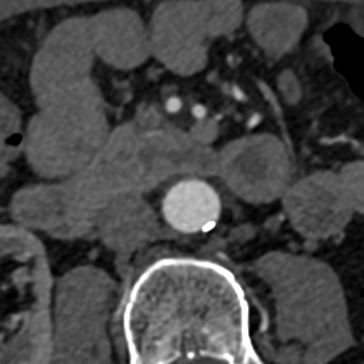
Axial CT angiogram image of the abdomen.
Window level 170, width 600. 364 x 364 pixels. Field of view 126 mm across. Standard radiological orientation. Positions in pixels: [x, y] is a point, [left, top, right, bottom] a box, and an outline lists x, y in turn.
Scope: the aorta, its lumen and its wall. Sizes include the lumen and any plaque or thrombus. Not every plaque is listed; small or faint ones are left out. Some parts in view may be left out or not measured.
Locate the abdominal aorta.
Outline [188, 179, 204, 181, 218, 195, 218, 217, 206, 231, 179, 231, 166, 220, 163, 211, 166, 194, 177, 183].
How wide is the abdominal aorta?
Diameter about 19 mm.
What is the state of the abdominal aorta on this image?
Single lumen, without aneurysm or stenosis.
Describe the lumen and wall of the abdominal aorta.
Patent lumen: about 290 HU. Wall calcification: [209, 226], along the left posterior wall.